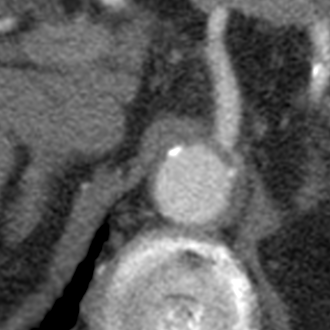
Transverse CT angiogram image through the aorta.
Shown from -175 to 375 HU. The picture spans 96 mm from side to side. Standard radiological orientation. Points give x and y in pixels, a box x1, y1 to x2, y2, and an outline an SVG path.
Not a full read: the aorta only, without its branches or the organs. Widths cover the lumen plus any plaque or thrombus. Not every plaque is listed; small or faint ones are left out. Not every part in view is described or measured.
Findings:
Aorta x1=154 y1=144 x2=243 y2=228: no aneurysm, dissection or stenosis, diameter about 26 mm. Patent lumen: outline M194 144H204L225 163V181L232 187L225 208L215 218L201 225H184L159 207L154 183L162 162L183 155L186 146Z. Non-calcified plaque or thrombus: outline M241 175V204L226 221L207 228V222L226 208L233 180Z, on the left posterior side, near 50 HU. Wall calcification: (x=173, y=152), along the right anterior wall.
IMPRESSION
No aneurysm, dissection or stenosis here. Calcified plaque and non-calcified plaque or thrombus.